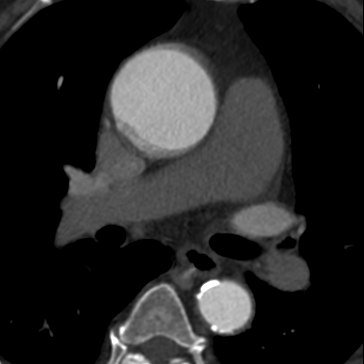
Axial CT angiogram image of the chest.
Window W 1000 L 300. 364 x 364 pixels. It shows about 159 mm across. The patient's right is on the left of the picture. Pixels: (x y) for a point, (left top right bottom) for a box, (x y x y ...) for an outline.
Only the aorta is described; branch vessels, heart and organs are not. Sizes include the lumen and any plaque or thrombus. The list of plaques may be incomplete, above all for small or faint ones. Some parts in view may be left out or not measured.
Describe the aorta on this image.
Ascending aorta outline (166 45 174 45 186 52 205 70 214 89 214 117 206 133 186 150 164 159 146 159 131 153 116 137 112 125 110 91 113 80 131 58 147 49): aneurysm, 50 x 46 mm. Non-calcified plaque or thrombus: outline (115 126 139 151 150 156 158 155 159 159 146 159 131 153 116 137 113 131), on the right posterior side, about 90 HU.
Descending thoracic aorta outline (210 280 237 280 251 291 254 297 254 315 238 333 217 334 201 322 196 294 199 288): not aneurysmal, dissected or narrowed, 26 x 24 mm. Patent lumen: (230 307). Calcified plaque: (205 286), on the right anterior side; (214 327), along the posterior wall.